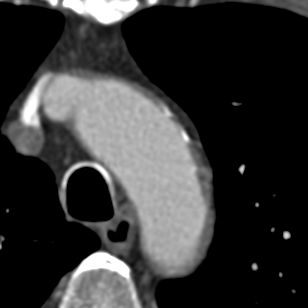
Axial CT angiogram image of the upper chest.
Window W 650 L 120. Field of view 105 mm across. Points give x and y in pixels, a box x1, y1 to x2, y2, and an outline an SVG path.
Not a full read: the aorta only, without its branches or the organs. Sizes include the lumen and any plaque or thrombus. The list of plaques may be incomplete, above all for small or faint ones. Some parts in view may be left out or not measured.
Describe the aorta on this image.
Aortic arch outline M74 73H89L103 81L123 83L143 97L163 103L173 121L187 133L206 176L205 203L208 207L206 240L190 266L161 270L150 261L144 247L138 209L115 173L83 141L77 113L63 87V80Z: not aneurysmal, dissected or narrowed, seen along its length, about 27 mm in width. Non-calcified plaque or thrombus: (x=196, y=159); (x=202, y=178); (x=202, y=240). Wall calcification: (x=185, y=137).